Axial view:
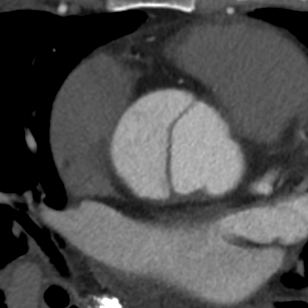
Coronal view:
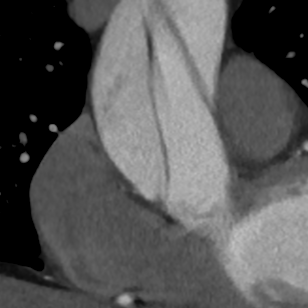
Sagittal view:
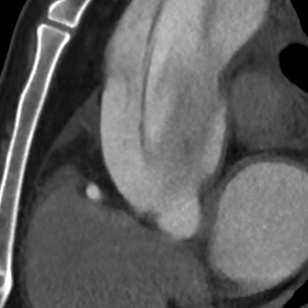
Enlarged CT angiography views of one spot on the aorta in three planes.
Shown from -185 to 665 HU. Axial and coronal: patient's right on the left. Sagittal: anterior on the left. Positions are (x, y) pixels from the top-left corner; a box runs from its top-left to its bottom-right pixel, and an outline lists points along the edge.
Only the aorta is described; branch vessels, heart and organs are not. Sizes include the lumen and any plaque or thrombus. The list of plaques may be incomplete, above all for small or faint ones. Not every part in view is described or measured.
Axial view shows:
Proximal ascending aorta outline (166, 89) (191, 93) (197, 100) (213, 108) (228, 123) (228, 132) (238, 144) (242, 156) (242, 174) (232, 188) (223, 193) (194, 190) (189, 193) (172, 193) (164, 199) (150, 199) (135, 193) (116, 172) (111, 158) (111, 142) (118, 121) (134, 102) (148, 93): dissection. True lumen: outline (191, 96) (213, 108) (228, 123) (230, 138) (240, 148) (242, 174) (236, 178) (236, 184) (223, 193) (209, 193) (204, 186) (189, 193) (178, 193) (169, 186) (167, 180) (163, 161) (167, 131) (182, 105), along the left wall. False lumen: outline (166, 89) (177, 89) (191, 95) (181, 105) (168, 127) (162, 146) (162, 161) (170, 193) (164, 199) (150, 199) (147, 195) (141, 197) (135, 193) (116, 172) (111, 158) (111, 142) (118, 121) (134, 102) (148, 93), on the right side, about 340 HU.
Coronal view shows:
Aorta from the ascending part to the arch outline (120, 0) (224, 0) (224, 39) (216, 74) (213, 118) (227, 159) (224, 162) (228, 166) (227, 176) (222, 181) (225, 182) (222, 185) (225, 193) (142, 193) (137, 184) (114, 164) (104, 150) (91, 89) (102, 38) (110, 14): dissection. True lumen: (196, 156). False lumen: (125, 105), about 330 HU.
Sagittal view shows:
Aorta from the ascending part to the arch outline (133, 0) (266, 0) (268, 3) (257, 29) (217, 73) (219, 96) (226, 103) (226, 126) (215, 170) (205, 173) (207, 176) (191, 193) (196, 197) (195, 206) (133, 204) (135, 202) (125, 196) (110, 176) (103, 157) (99, 132) (101, 103) (108, 76) (108, 45): dissection. True lumen: (179, 24). False lumen: (127, 157); (237, 23).
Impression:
Dissection of the ascending aorta and aortic arch. Stanford type A dissection, since it involves the ascending aorta.